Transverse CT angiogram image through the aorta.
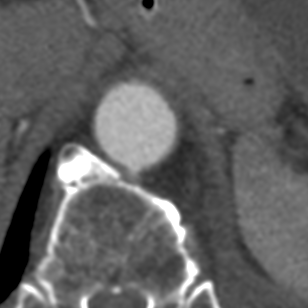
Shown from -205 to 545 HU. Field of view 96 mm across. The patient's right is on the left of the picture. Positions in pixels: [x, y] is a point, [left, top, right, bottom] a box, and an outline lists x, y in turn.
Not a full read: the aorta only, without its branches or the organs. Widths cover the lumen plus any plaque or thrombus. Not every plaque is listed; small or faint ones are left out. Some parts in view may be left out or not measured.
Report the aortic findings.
[{"segment": "aorta", "location": "[95, 82, 175, 169]", "finding": "no aneurysm, dissection or stenosis", "size": "28 x 25 mm"}]